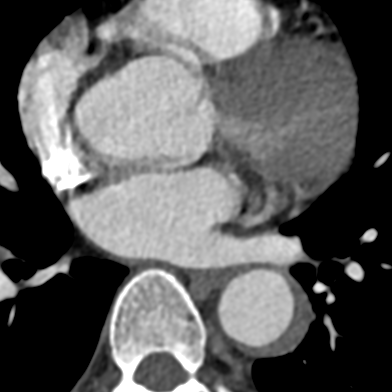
Transverse CT angiography image through the chest.
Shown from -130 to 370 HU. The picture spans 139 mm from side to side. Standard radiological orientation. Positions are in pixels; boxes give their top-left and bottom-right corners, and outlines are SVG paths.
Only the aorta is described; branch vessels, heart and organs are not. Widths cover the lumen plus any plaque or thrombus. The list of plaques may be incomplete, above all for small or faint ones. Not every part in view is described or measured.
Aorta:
Proximal ascending aorta x1=75 y1=56 x2=215 y2=163: borderline calibre; not dissected or narrowed, about 37 mm wide, cut at a slant. Contrast-filled lumen: near 240 HU.
Descending aorta x1=219 y1=270 x2=308 y2=356: wider than usual, diameter about 31 mm. Contrast-filled lumen: (x=256, y=307). Non-calcified plaque or thrombus: outline M288 280L300 288L306 299L308 321L304 335L286 353L273 356L252 353L250 346L268 344L290 321L293 297Z, on the left posterior side.
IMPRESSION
Borderline calibre of the proximal ascending aorta. Mild dilatation of the descending aorta. Atherosclerosis, with non-calcified plaque or thrombus.